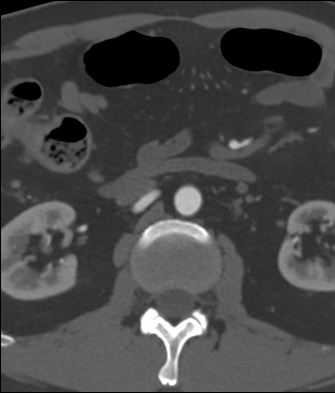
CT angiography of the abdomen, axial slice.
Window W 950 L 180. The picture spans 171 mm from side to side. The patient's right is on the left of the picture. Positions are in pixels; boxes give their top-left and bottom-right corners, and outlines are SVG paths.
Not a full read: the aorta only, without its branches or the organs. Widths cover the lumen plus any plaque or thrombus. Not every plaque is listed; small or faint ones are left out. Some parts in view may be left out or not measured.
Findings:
Abdominal aorta x1=176 y1=187 x2=199 y2=214: single lumen, without aneurysm or stenosis, 15 x 12 mm. Lumen: near 400 HU.
Impression:
No aneurysm, dissection or stenosis here.